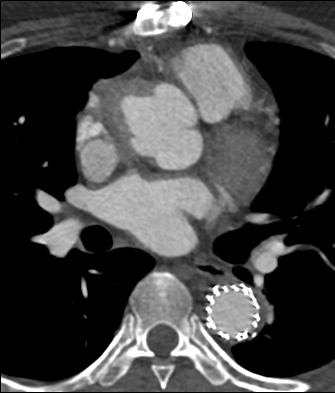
Axial CT angiogram image of the chest.
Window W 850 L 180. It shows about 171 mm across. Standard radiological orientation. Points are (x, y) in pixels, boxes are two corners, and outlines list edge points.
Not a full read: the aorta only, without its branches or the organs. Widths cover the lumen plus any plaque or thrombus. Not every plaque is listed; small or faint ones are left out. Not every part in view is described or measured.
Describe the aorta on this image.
Proximal ascending aorta: (121, 84)-(201, 169)
- finding: borderline in width, below aneurysm size; no dissection or stenosis
- size: about 36 mm wide, cut at a slant
- contrast-filled lumen: near 340 HU
Descending thoracic aorta: (211, 288)-(266, 337)
- finding: not aneurysmal, dissected or narrowed
- size: 30 x 25 mm
- contrast-filled lumen: (234, 311), about 310 HU
- non-calcified plaque or thrombus: outline (255, 292) (261, 296) (266, 305) (266, 321) (258, 333) (249, 337) (248, 331) (257, 326) (262, 311), along the left wall
A stent is in place; its struts show as bright spots around the lumen.